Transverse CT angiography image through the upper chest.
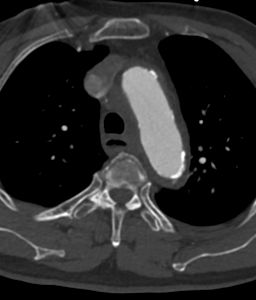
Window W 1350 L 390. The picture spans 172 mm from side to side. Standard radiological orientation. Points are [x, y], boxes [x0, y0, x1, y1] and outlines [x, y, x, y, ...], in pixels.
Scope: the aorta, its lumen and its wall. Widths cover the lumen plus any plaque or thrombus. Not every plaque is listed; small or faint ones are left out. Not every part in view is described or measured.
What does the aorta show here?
Aortic arch: outline [134, 59, 146, 60, 157, 68, 160, 78, 172, 97, 188, 131, 191, 150, 191, 166, 183, 181, 176, 187, 163, 187, 158, 184, 149, 176, 140, 160, 142, 143, 140, 133, 136, 128, 137, 118, 127, 95, 120, 89, 122, 82, 121, 72, 127, 67, 128, 63]
- finding: no aneurysm, dissection or stenosis
- size: cut lengthwise, about 34 mm wide
- lumen: outline [137, 66, 141, 67, 143, 72, 159, 84, 167, 101, 170, 116, 179, 133, 181, 149, 179, 152, 179, 164, 174, 173, 165, 172, 163, 174, 154, 169, 141, 142, 140, 125, 125, 92, 127, 90, 122, 84, 123, 76, 127, 70], about 600 HU
- non-calcified plaque or thrombus: outline [134, 59, 146, 60, 154, 65, 157, 70, 156, 71, 152, 67, 148, 69, 145, 65, 142, 67, 137, 65, 127, 68, 128, 63]; outline [158, 75, 172, 97, 189, 137, 191, 166, 183, 181, 176, 187, 163, 187, 158, 184, 149, 176, 140, 160, 142, 148, 156, 176, 170, 181, 176, 182, 186, 170, 185, 144, 174, 121, 172, 107, 169, 106, 157, 79]
- wall calcification: [153, 73]; [182, 155]